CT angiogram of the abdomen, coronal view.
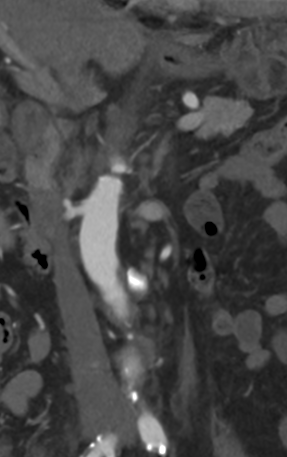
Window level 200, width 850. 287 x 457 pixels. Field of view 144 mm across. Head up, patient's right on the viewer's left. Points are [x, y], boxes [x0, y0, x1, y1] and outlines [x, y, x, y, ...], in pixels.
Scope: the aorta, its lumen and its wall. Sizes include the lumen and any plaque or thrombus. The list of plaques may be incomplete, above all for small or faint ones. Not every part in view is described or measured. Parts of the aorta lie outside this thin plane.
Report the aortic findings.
Abdominal aorta outline [100, 175, 123, 182, 123, 193, 118, 195, 117, 209, 122, 211, 115, 232, 114, 251, 118, 261, 115, 275, 126, 296, 124, 316, 119, 316, 104, 298, 102, 289, 89, 275, 80, 252, 84, 218, 80, 211, 81, 202, 96, 188]: no aneurysm, dissection or stenosis, greatest width here about 18 mm.